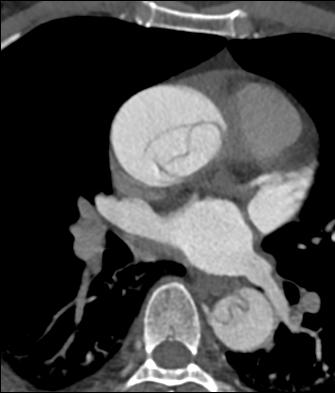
Axial CT angiography image of the chest.
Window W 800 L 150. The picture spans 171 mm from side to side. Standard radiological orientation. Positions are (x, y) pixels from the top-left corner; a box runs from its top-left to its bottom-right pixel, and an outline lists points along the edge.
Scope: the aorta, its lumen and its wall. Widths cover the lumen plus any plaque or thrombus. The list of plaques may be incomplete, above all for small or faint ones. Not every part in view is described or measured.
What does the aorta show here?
Ascending aorta: outline (159, 85) (185, 85) (198, 90) (219, 110) (226, 124) (226, 131) (222, 137) (218, 155) (201, 168) (180, 182) (171, 185) (145, 186) (132, 182) (126, 176) (111, 143) (111, 127) (119, 110) (131, 97)
- finding: dissection, with two lumens
- size: measuring 59 by 51 mm
- true lumen: outline (217, 112) (220, 113) (226, 124) (218, 155) (201, 168) (185, 176) (180, 182) (154, 186) (148, 180) (143, 168) (144, 153) (151, 139) (158, 132) (169, 127) (180, 127) (190, 132) (196, 126) (210, 122), along the left posterior wall, near 370 HU
- false lumen: outline (159, 85) (185, 85) (198, 90) (218, 110) (210, 121) (204, 121) (190, 131) (180, 126) (169, 126) (158, 131) (150, 139) (142, 157) (143, 172) (151, 184) (145, 186) (138, 180) (132, 182) (133, 178) (115, 156) (111, 143) (111, 127) (119, 110) (131, 97), along the right anterior wall, near 380 HU
Descending aorta: outline (241, 288) (252, 288) (268, 297) (275, 312) (275, 327) (270, 338) (264, 344) (250, 350) (232, 349) (216, 335) (210, 324) (210, 316) (215, 305) (224, 297) (232, 295)
- finding: dissection
- size: diameter about 32 mm
- true lumen: outline (241, 288) (252, 288) (259, 294) (247, 300) (240, 296) (242, 302) (228, 309) (230, 312) (228, 320) (215, 320) (211, 316) (215, 305) (224, 297) (231, 295) (239, 297) (238, 290), on the right anterior side
- false lumen: outline (261, 295) (268, 302) (271, 301) (271, 308) (275, 312) (273, 316) (275, 317) (275, 327) (268, 336) (269, 339) (250, 350) (232, 349) (216, 335) (210, 319) (230, 324) (234, 320) (232, 307) (237, 305) (245, 312) (249, 308) (244, 308) (241, 304), about 310 HU
Stanford type A dissection, since it involves the ascending aorta.